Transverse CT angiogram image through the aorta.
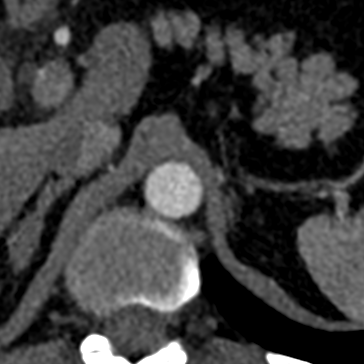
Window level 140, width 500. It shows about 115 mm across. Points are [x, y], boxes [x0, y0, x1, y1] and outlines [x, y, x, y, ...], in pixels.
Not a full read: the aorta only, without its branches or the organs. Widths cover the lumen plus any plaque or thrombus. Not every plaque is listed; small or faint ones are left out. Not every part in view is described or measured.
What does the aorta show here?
Aorta: outline [165, 162, 186, 162, 201, 179, 199, 203, 188, 214, 164, 216, 147, 203, 147, 176]
- finding: unremarkable
- size: diameter about 18 mm
- contrast-filled lumen: near 240 HU